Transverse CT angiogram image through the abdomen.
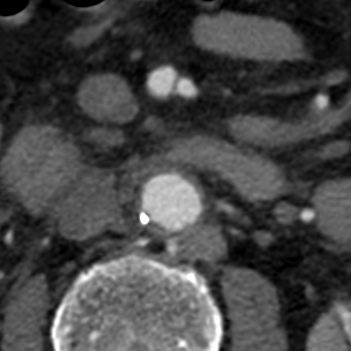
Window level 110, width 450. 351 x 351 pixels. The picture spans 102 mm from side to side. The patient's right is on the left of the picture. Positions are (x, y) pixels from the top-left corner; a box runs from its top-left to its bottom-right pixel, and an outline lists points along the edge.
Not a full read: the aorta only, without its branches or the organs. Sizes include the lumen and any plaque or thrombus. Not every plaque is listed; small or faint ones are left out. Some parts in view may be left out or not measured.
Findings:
Abdominal aorta (143, 175)-(199, 229): not aneurysmal, dissected or narrowed, about 17 mm across. Lumen: about 220 HU. Wall calcification: (144, 218), on the right posterior side.
Summary:
No aneurysm, dissection or stenosis here. Atherosclerosis, with aortic wall calcification.